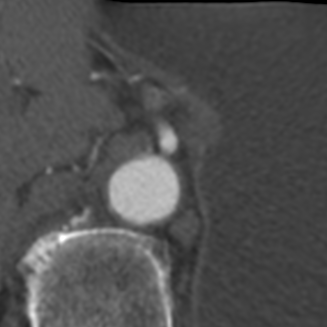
CT angiogram of the aorta, axial slice.
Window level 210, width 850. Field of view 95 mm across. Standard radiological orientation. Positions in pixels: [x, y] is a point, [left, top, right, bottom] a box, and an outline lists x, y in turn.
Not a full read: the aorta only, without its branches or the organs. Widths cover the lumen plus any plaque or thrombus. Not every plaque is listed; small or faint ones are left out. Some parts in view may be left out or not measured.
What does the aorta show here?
Aorta: [110, 158, 176, 221]
- finding: no aneurysm, dissection or stenosis
- size: about 20 mm across